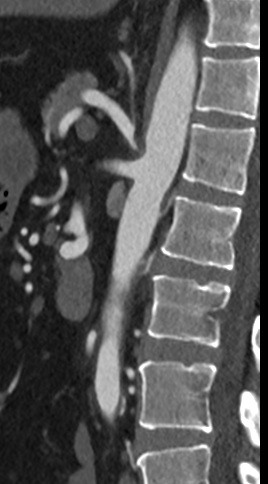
Sagittal CT angiography reformat of the abdominal aorta.
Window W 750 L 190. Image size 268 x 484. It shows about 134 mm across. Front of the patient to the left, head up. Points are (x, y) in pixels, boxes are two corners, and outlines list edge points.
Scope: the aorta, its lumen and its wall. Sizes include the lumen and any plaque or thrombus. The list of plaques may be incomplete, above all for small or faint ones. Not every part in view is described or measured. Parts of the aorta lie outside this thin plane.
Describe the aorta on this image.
[{"segment": "aorta from the diaphragm to the abdominal part", "location": "outline (182, 26) (194, 26) (191, 41) (196, 61) (193, 106) (185, 144) (177, 170) (159, 204) (159, 217) (141, 258) (142, 263) (136, 266) (128, 289) (112, 295) (116, 235) (124, 200) (134, 182) (126, 172) (130, 162) (138, 159) (146, 148) (144, 138) (154, 96)", "finding": "no aneurysm, dissection or stenosis", "size": "greatest width here about 20 mm", "non-calcified plaque or thrombus": "(192, 29)"},
{"segment": "abdominal aorta", "location": "(93, 297)-(122, 414)", "finding": "not aneurysmal, dissected or narrowed", "size": "up to about 12 mm wide on this picture", "non-calcified plaque or thrombus": "(102, 332), near 60 HU"}]